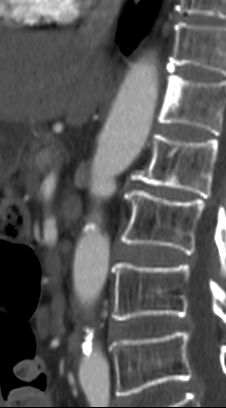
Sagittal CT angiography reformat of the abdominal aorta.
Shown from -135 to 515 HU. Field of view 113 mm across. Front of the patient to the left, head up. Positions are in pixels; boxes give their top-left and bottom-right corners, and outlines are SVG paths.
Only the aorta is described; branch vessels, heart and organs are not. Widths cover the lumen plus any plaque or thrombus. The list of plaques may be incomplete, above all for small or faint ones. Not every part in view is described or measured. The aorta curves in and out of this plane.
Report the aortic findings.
Aorta from the diaphragm to the abdominal part outline M140 61H149L155 68L156 97L149 131L129 164L112 176L105 195H99L92 190V170L99 146V137L105 128L113 103L117 99L126 76L132 66Z: no aneurysm, dissection or stenosis, greatest width here about 21 mm.
Abdominal aorta x1=74 y1=220 x2=108 y2=303: no aneurysm, dissection or stenosis, greatest width here about 16 mm. Wall calcification: (x=92, y=226).
Abdominal aorta x1=79 y1=324 x2=108 y2=392: single lumen, without aneurysm or stenosis, greatest width here about 14 mm. Lumen: outline M92 347L98 349L108 366V386L95 392H90L83 387L79 374L82 359Z. Wall calcification: (x=87, y=348).